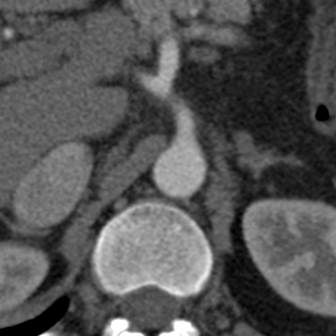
CT angiography of the aorta, axial slice.
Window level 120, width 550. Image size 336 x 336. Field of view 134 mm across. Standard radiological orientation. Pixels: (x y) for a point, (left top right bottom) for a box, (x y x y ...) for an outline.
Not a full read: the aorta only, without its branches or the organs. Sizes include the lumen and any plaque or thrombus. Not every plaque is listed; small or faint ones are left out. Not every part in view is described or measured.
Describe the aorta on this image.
Aorta: (154 136 202 194)
- finding: unremarkable
- size: short axis about 19 mm (oblique cut)